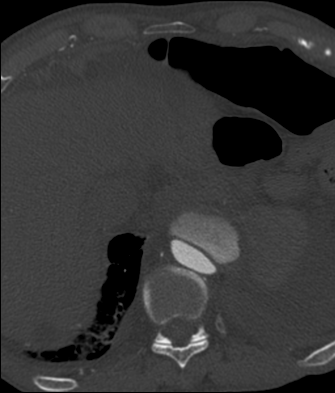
CT angiogram of the aorta, axial slice.
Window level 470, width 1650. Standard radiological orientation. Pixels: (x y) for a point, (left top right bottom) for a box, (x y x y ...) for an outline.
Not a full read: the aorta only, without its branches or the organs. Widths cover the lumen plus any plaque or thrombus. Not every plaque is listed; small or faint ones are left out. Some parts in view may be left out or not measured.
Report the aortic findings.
Aorta (170 210 239 273): dissection, with two lumens. True lumen: (183 253), on the right posterior side. False lumen: outline (191 213 218 216 223 219 235 231 239 249 239 254 236 258 231 261 217 262 198 245 175 234 173 235 171 230 173 223 182 215), about 290 HU. Non-calcified wall material: (209 212), along the anterior wall, near 80 HU.